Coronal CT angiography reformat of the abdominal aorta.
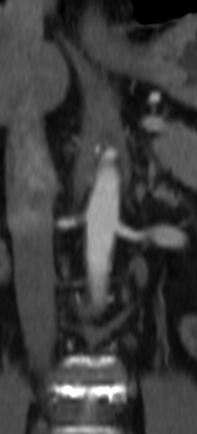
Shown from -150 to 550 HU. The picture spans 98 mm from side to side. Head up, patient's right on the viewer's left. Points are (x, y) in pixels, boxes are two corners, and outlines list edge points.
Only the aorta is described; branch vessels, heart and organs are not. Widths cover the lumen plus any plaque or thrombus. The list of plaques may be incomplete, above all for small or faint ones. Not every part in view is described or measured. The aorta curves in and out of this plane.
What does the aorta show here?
Abdominal aorta (82, 152)-(121, 291): not aneurysmal, dissected or narrowed, greatest width here about 17 mm.